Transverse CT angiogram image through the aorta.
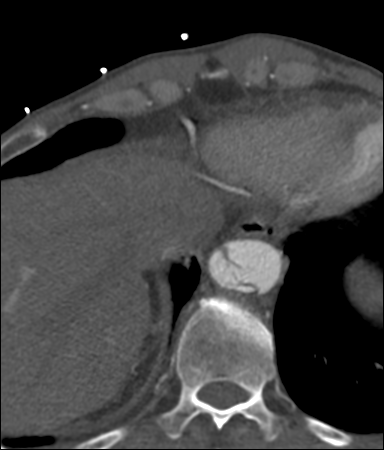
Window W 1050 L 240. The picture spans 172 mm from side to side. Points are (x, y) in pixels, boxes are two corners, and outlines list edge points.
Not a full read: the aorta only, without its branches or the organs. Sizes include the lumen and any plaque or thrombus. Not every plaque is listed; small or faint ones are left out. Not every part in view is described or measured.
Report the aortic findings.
Aorta (209, 240)-(281, 291): dissected, with a true and a false lumen, about 23 mm wide, cut at a slant. True lumen: outline (217, 250) (221, 251) (226, 259) (230, 259) (233, 272) (243, 280) (242, 284) (248, 287) (249, 291) (222, 287) (212, 277) (209, 259), on the right side, near 430 HU. False lumen: (256, 262), on the left side, near 430 HU.